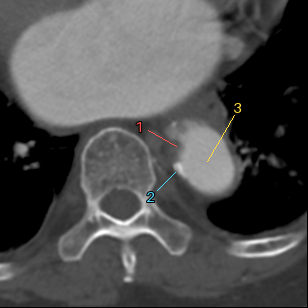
Transverse CT angiogram image through the chest.
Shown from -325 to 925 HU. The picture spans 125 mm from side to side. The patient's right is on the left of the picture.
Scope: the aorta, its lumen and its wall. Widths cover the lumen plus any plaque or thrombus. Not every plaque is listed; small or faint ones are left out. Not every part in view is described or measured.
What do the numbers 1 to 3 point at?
1. Non-calcified plaque or thrombus in the descending thoracic aorta.
2. Wall calcification in the descending thoracic aorta.
3. Lumen of the descending thoracic aorta.
No aneurysm, dissection or stenosis here. Calcified and non-calcified wall material.